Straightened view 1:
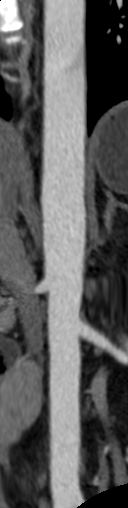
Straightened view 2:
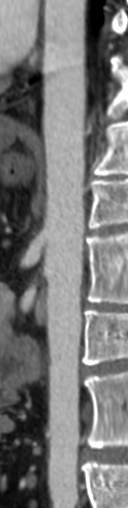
CT angiography: the aorta straightened along its center line, two perpendicular views.
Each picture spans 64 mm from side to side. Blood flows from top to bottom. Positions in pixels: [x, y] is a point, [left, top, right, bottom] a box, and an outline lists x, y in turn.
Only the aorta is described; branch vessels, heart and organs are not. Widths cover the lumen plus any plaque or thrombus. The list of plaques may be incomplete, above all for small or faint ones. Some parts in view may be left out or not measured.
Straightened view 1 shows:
[{"segment": "aorta from the descending thoracic part to the abdominal part", "location": "outline [45, 0, 82, 0, 84, 11, 82, 201, 85, 226, 78, 314, 86, 327, 77, 340, 80, 361, 77, 484, 83, 502, 76, 507, 54, 507, 51, 485, 49, 292, 40, 288, 46, 277, 41, 197, 45, 135]", "finding": "normal", "size": "up to about 21 mm wide on this picture"}]
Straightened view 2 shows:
[{"segment": "aorta from the descending thoracic part to the abdominal part", "location": "outline [45, 0, 85, 0, 82, 26, 84, 231, 79, 288, 81, 330, 77, 354, 77, 501, 74, 507, 54, 507, 49, 484, 51, 357, 45, 306, 48, 282, 43, 271, 44, 250, 34, 244, 45, 225, 48, 197, 43, 120, 45, 74, 42, 67]", "finding": "normal", "size": "up to about 21 mm wide on this picture"}]
IMPRESSION
Normal aorta here.